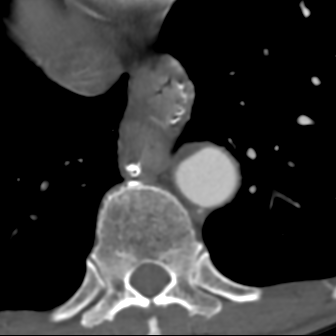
Axial CT angiogram image of the chest.
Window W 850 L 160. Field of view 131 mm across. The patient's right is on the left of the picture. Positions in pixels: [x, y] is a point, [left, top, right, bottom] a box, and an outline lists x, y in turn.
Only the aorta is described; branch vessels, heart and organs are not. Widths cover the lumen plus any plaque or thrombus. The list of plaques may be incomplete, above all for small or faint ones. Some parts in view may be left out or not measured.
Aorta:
Descending thoracic aorta [169, 142, 235, 206]: no aneurysm, dissection or stenosis, diameter about 26 mm. Lumen: outline [204, 147, 219, 149, 235, 168, 235, 186, 217, 205, 200, 206, 194, 203, 176, 182, 178, 166]. Non-calcified wall material: outline [193, 142, 207, 142, 209, 145, 185, 158, 175, 170, 175, 182, 189, 199, 185, 201, 171, 186, 169, 166, 174, 155], on the right anterior side, about 30 HU.
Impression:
No aneurysm, dissection or stenosis here. Atherosclerosis, with non-calcified plaque or thrombus.